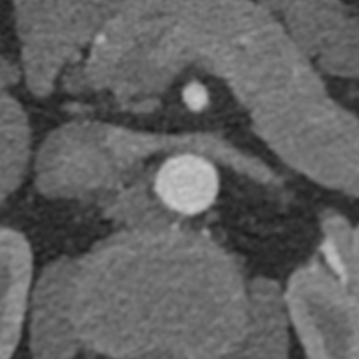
Transverse CT angiogram image through the abdomen.
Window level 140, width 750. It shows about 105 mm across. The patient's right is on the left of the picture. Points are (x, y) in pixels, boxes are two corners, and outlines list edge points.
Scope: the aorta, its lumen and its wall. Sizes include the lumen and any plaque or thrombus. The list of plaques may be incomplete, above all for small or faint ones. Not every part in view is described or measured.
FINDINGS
Abdominal aorta (156, 154)-(217, 213): single lumen, without aneurysm or stenosis, about 18 mm across.
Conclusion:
No aneurysm, dissection or stenosis here.